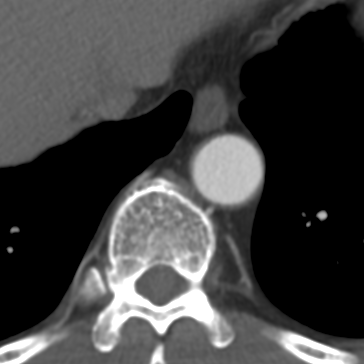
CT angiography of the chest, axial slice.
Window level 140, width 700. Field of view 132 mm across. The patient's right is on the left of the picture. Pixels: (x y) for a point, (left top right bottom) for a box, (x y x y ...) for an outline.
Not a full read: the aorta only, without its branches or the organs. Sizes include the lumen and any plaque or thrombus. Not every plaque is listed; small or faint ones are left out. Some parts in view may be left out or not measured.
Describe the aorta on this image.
Descending thoracic aorta (193 136 262 203): not aneurysmal, dissected or narrowed, 26 x 25 mm.